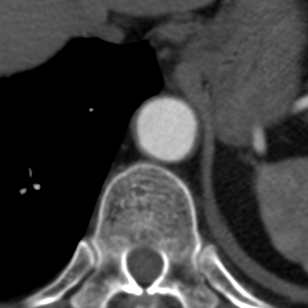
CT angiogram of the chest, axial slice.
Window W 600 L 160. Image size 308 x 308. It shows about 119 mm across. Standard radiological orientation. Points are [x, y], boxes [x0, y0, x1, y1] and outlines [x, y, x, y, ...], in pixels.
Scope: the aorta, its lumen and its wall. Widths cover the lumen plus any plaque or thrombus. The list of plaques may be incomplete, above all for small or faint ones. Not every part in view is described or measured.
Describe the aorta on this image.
Descending thoracic aorta: [132, 97, 203, 163]
- finding: not aneurysmal, dissected or narrowed
- size: 28 x 25 mm
- contrast-filled lumen: outline [158, 99, 179, 100, 186, 104, 195, 120, 191, 146, 177, 160, 158, 158, 140, 145, 137, 132, 140, 111, 149, 102]
- non-calcified wall material: outline [195, 113, 202, 120, 202, 143, 186, 159, 184, 156, 189, 152, 196, 133], along the left wall